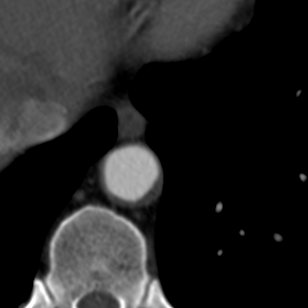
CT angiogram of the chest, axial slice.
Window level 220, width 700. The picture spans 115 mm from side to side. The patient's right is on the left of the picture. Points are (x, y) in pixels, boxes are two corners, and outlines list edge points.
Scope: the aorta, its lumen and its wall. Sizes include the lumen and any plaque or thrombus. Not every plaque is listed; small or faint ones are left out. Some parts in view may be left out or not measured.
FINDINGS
Descending thoracic aorta outline (129, 145) (143, 147) (163, 166) (163, 187) (150, 202) (121, 205) (101, 183) (103, 162) (117, 149): no aneurysm, dissection or stenosis, diameter about 23 mm. Patent lumen: outline (129, 145) (143, 147) (157, 165) (156, 179) (136, 200) (125, 200) (114, 195) (105, 182) (106, 159) (117, 149). Non-calcified plaque or thrombus: outline (159, 164) (163, 166) (161, 191) (150, 202) (137, 203) (137, 199) (157, 179), on the left posterior side, about 30 HU.
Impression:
No aneurysm, dissection or stenosis here. Atherosclerosis, with non-calcified plaque or thrombus.